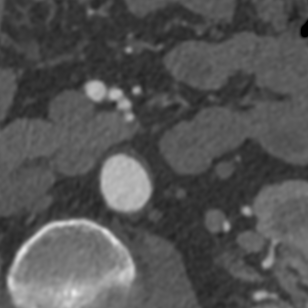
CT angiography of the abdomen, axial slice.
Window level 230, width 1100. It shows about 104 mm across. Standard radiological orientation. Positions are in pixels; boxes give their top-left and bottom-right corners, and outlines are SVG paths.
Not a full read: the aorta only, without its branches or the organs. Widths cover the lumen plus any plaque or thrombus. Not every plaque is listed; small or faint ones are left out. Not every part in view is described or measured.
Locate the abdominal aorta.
x1=101 y1=155 x2=150 y2=210.
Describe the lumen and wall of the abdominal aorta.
Patent lumen: near 450 HU.
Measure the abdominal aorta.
Measuring 20 by 17 mm.
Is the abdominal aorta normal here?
No aneurysm, dissection or stenosis.